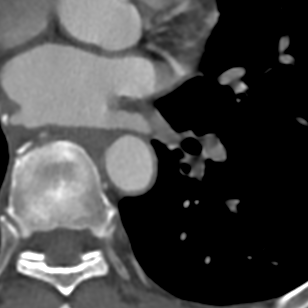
CT angiography of the chest, axial slice.
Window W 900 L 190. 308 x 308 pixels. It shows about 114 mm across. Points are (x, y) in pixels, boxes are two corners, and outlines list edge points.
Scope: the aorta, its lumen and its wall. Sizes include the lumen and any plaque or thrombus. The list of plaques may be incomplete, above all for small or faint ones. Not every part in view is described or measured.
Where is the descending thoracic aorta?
Outline (125, 135) (141, 139) (152, 154) (152, 176) (141, 190) (122, 190) (111, 181) (106, 170) (106, 150).
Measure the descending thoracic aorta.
21 x 17 mm.
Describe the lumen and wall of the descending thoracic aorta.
Lumen: near 350 HU.
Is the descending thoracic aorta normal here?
Not aneurysmal, dissected or narrowed.